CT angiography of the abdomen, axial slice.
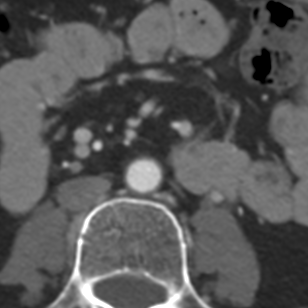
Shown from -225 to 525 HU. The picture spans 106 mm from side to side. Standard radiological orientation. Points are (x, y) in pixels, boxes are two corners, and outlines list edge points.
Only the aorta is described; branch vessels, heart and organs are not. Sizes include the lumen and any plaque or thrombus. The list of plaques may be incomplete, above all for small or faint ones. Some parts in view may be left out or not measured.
FINDINGS
Abdominal aorta outline (135, 160) (152, 160) (161, 171) (159, 182) (150, 191) (135, 191) (127, 183) (127, 170): unremarkable, measuring 12 by 11 mm.
IMPRESSION
Normal aorta here.